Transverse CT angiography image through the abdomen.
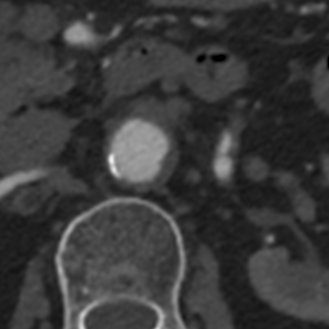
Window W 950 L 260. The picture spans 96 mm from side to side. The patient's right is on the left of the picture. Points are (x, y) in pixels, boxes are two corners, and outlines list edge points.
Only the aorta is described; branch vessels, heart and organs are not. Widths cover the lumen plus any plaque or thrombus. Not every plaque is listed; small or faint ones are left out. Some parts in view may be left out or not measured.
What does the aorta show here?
Abdominal aorta (107, 117)-(175, 185): single lumen, without aneurysm or stenosis, about 21 mm across. Contrast-filled lumen: outline (130, 117) (154, 122) (170, 141) (159, 173) (144, 183) (128, 183) (122, 178) (116, 157) (108, 149) (114, 131), about 350 HU. Non-calcified plaque or thrombus: outline (171, 146) (175, 147) (175, 164) (159, 182) (156, 177), along the left posterior wall. Wall calcification: (111, 159), along the right posterior wall.